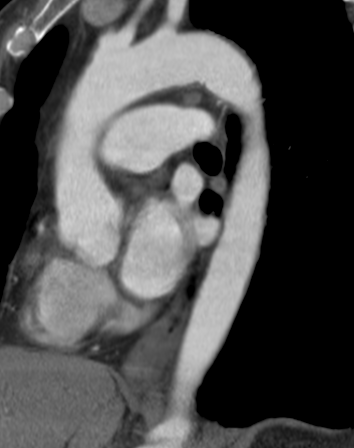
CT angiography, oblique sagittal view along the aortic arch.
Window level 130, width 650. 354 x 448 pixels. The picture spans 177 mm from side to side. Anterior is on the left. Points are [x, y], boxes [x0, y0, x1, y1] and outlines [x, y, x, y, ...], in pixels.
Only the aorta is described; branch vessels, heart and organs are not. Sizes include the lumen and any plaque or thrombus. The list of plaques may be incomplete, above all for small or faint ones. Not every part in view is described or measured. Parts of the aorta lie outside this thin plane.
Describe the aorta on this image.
Aorta from the ascending part to the diaphragm: [56, 31, 265, 447]
- finding: no aneurysm, dissection or stenosis
- size: greatest width here about 31 mm
- non-calcified plaque or thrombus: [91, 52]; [182, 88]; [237, 48]